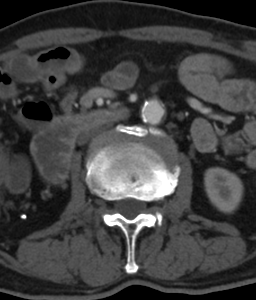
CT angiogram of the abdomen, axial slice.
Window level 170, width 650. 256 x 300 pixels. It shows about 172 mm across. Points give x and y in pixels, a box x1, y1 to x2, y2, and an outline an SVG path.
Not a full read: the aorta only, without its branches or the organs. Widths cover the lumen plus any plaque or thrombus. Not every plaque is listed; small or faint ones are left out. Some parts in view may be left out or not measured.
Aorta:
Abdominal aorta x1=142 y1=101 x2=162 y2=122: no aneurysm, dissection or stenosis, measuring 15 by 14 mm. Wall calcification: (x=145, y=120), on the right posterior side; (x=146, y=103), on the right anterior side.
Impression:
No aneurysm, dissection or stenosis here. Atherosclerosis, with aortic wall calcification.